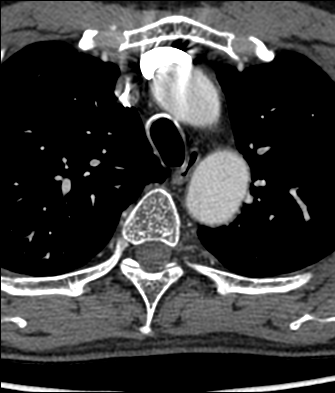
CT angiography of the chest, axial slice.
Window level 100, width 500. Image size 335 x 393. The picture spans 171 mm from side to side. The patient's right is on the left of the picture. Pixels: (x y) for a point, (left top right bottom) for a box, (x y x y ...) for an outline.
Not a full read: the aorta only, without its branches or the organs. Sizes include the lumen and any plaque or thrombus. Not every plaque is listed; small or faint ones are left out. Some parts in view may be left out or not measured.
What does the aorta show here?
Ascending aorta: (152 62 219 125)
- finding: not aneurysmal, dissected or narrowed
- size: short axis about 27 mm (oblique cut)
Descending thoracic aorta: (186 151 248 223)
- finding: single lumen, without aneurysm or stenosis
- size: about 29 mm wide, cut at a slant